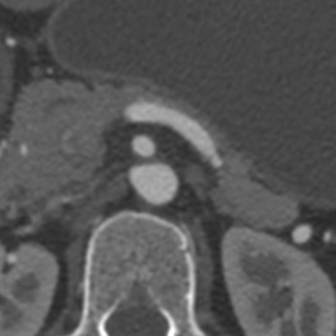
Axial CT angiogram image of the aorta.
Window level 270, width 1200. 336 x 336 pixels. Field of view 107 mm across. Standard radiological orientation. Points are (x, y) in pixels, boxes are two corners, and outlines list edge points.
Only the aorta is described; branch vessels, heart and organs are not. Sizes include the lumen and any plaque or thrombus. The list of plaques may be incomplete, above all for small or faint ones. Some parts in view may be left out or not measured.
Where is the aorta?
(134, 167)-(173, 200).
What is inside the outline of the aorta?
Lumen: about 440 HU.
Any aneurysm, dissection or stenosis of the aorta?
Normal.
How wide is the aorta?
About 11 mm wide, cut at a slant.